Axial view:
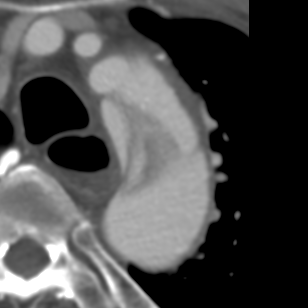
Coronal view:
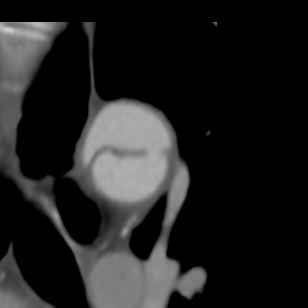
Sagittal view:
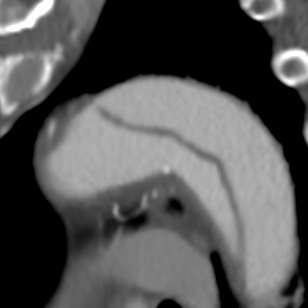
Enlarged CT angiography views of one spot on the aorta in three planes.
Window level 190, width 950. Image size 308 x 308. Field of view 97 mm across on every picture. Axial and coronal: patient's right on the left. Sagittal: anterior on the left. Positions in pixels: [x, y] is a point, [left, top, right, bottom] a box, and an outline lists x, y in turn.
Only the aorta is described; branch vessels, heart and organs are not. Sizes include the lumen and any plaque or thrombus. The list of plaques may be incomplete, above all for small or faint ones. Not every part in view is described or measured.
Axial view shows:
Aortic arch [98, 48, 207, 267]: partly dissected, cut lengthwise, about 30 mm wide. True lumen: outline [103, 99, 120, 105, 127, 119, 129, 142, 125, 165, 121, 164, 109, 129, 104, 125, 100, 106]; outline [120, 58, 143, 59, 161, 74, 188, 116, 196, 142, 179, 147, 167, 132, 154, 129, 155, 122, 148, 115, 112, 92, 98, 91]. False lumen: [156, 223], about 350 HU. Non-calcified wall material: [179, 92], about 70 HU.
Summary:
Dissection in part of the aortic arch.